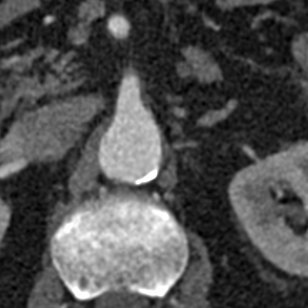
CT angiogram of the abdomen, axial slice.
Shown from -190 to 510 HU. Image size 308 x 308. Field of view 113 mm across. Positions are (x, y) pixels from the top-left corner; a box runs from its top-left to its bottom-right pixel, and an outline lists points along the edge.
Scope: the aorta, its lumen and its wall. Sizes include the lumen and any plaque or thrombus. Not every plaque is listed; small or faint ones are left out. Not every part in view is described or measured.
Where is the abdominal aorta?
(99, 117)-(160, 183).
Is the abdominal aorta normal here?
Single lumen, without aneurysm or stenosis.
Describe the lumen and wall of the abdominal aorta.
Patent lumen: about 300 HU. Wall calcification: (152, 175), along the left posterior wall.
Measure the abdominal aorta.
About 24 mm across.